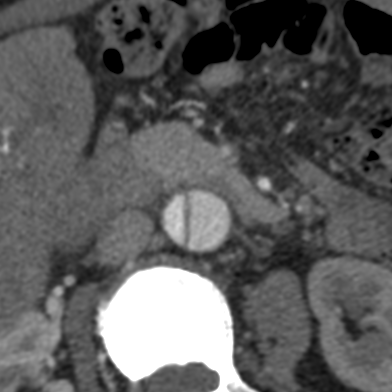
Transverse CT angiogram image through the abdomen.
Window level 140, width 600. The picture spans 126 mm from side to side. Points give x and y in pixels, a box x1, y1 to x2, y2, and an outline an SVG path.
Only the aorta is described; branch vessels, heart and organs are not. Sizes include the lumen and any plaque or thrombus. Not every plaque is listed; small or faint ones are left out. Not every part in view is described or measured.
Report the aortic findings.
Abdominal aorta: outline M192 191L211 193L228 212V227L222 239L210 249H190L164 229L166 206L177 195Z
- finding: dissection
- size: about 20 mm across
- true lumen: outline M177 195L184 196L183 242H177L164 229V210Z, along the right wall
- false lumen: outline M192 191L211 193L228 212V227L222 239L210 249L187 246Z, along the left wall, about 240 HU